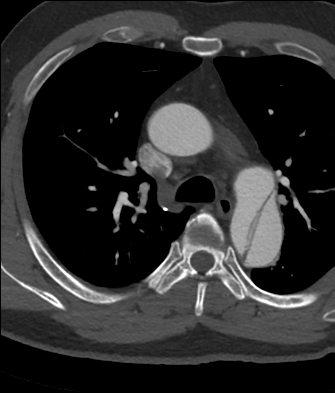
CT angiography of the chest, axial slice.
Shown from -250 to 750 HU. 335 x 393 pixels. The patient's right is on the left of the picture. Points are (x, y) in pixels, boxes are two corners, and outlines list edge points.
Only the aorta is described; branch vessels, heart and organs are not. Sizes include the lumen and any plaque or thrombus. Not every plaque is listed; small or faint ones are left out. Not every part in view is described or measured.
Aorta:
Ascending aorta outline (171, 103) (184, 103) (194, 107) (209, 122) (211, 128) (211, 142) (206, 148) (191, 155) (170, 155) (159, 150) (153, 144) (148, 134) (149, 120) (156, 111): no dissection or stenosis seen.
Descending aorta outline (255, 166) (270, 170) (273, 174) (275, 204) (277, 206) (279, 221) (281, 223) (282, 237) (281, 244) (279, 245) (278, 257) (274, 264) (248, 266) (246, 265) (245, 258) (237, 252) (233, 245) (231, 223) (233, 211) (236, 207) (234, 181) (241, 170) (253, 168): dissection, with two lumens. True lumen: (253, 187). False lumen: outline (273, 200) (277, 206) (282, 231) (281, 244) (279, 245) (277, 256) (273, 258) (274, 264) (248, 266) (245, 262) (246, 254) (248, 253) (255, 234), about 380 HU.
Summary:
Dissection of the descending aorta.